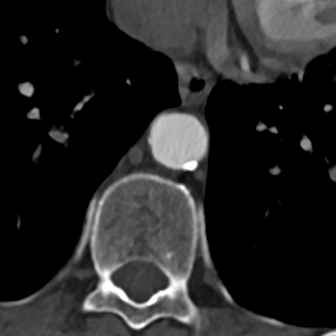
Transverse CT angiogram image through the chest.
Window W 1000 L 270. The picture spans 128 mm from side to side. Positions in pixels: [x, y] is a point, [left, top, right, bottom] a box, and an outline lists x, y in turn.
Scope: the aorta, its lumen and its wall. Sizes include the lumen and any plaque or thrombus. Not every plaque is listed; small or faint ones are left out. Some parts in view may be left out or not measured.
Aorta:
Descending thoracic aorta [149, 113, 207, 170]: single lumen, without aneurysm or stenosis, 24 x 22 mm. Calcified plaque: [190, 166], on the left posterior side.
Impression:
No aneurysm, dissection or stenosis here. Calcified plaque.